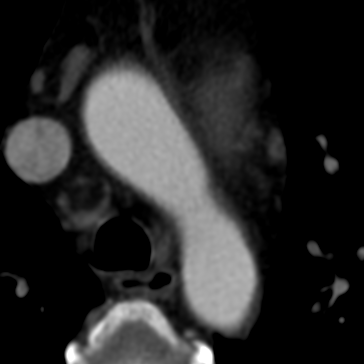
CT angiography of the upper chest, axial slice.
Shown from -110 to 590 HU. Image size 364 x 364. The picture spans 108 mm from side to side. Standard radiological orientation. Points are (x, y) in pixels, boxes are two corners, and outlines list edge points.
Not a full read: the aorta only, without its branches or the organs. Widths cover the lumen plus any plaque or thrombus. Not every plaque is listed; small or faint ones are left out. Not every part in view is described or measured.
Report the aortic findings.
Aortic arch outline (112, 71) (137, 71) (158, 85) (196, 148) (212, 203) (237, 228) (251, 253) (255, 287) (244, 316) (234, 326) (209, 324) (193, 310) (184, 287) (184, 233) (179, 221) (144, 190) (121, 177) (98, 154) (88, 137) (84, 120) (88, 90): single lumen, without aneurysm or stenosis, cut lengthwise, about 25 mm wide. Lumen: near 340 HU.